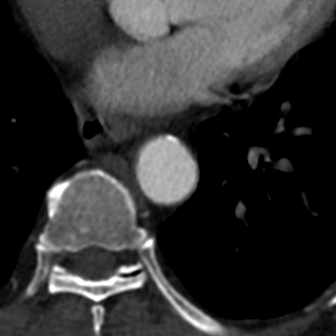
Axial CT angiography image of the chest.
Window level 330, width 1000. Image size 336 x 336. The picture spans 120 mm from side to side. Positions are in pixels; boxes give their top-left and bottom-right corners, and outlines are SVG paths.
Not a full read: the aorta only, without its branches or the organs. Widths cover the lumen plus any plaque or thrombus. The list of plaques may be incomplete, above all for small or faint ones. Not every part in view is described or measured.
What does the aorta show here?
Descending aorta x1=136 y1=133 x2=197 y2=203: single lumen, without aneurysm or stenosis, measuring 25 by 22 mm. Wall calcification: (x=170, y=138), along the anterior wall.